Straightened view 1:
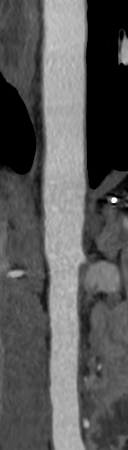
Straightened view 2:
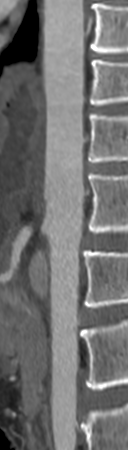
CT angiogram: the aorta straightened along its center line, two perpendicular views.
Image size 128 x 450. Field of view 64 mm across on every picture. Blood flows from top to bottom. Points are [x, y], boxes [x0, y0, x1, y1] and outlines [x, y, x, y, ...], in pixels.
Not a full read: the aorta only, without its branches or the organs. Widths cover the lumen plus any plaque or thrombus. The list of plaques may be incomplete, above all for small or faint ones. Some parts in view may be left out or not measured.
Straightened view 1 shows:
[{"segment": "aorta from the descending thoracic part to the abdominal part", "location": "outline [45, 0, 83, 0, 84, 7, 84, 193, 75, 290, 76, 420, 79, 441, 84, 449, 55, 449, 53, 434, 49, 299, 52, 275, 45, 248, 44, 204, 47, 151, 43, 92]", "finding": "single lumen, without aneurysm or stenosis", "size": "greatest width here about 20 mm"}]
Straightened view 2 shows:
[{"segment": "aorta from the descending thoracic part to the abdominal part", "location": "outline [45, 0, 82, 1, 81, 181, 83, 195, 81, 230, 77, 250, 74, 449, 56, 449, 53, 433, 52, 270, 45, 194, 48, 115, 44, 77]", "finding": "single lumen, without aneurysm or stenosis", "size": "up to about 20 mm wide on this picture"}]
Conclusion:
No aneurysm, dissection or stenosis here.